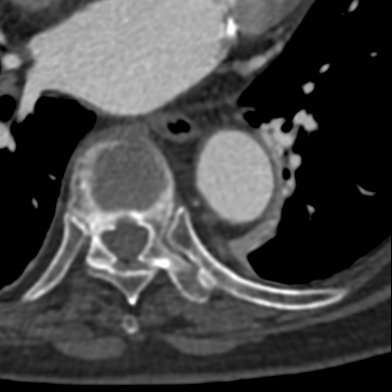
Axial CT angiography image of the chest.
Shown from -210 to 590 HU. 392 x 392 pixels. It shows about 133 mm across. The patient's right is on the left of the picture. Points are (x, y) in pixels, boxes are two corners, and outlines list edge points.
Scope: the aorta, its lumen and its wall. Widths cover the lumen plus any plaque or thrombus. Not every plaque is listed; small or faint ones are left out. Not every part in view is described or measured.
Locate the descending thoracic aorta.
(199, 132)-(271, 220).
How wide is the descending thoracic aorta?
About 24 mm wide, cut at a slant.
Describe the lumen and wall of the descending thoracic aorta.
Contrast-filled lumen: near 330 HU.
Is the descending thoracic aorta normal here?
No aneurysm, dissection or stenosis.